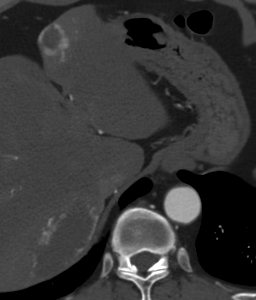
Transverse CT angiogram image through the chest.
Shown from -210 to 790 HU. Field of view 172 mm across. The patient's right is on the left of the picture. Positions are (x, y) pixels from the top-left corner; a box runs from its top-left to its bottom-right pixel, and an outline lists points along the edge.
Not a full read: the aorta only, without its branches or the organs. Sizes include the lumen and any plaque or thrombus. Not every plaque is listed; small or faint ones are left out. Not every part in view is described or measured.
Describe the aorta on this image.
Descending thoracic aorta: (165, 187)-(200, 222)
- finding: no aneurysm, dissection or stenosis
- size: 25 x 24 mm